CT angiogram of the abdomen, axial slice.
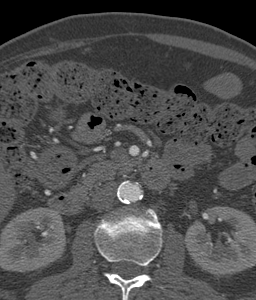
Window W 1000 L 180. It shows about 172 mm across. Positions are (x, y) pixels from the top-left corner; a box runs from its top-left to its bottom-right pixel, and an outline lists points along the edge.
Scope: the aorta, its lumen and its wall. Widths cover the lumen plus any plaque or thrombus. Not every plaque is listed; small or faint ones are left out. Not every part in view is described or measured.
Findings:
Abdominal aorta outline (133, 179) (137, 179) (141, 183) (142, 197) (137, 202) (125, 204) (117, 196) (118, 187) (122, 182): single lumen, without aneurysm or stenosis, diameter about 18 mm. Contrast-filled lumen: outline (128, 182) (135, 185) (135, 187) (141, 191) (134, 201) (129, 201) (120, 196) (121, 186). Wall calcification: (126, 201), on the right posterior side; (140, 197), along the left posterior wall.
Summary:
No aneurysm, dissection or stenosis here. Aortic wall calcification.